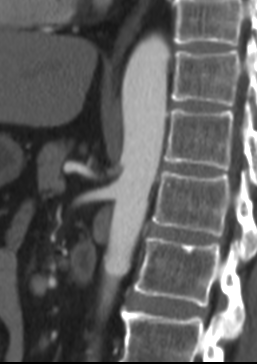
CT angiography of the abdomen, sagittal view.
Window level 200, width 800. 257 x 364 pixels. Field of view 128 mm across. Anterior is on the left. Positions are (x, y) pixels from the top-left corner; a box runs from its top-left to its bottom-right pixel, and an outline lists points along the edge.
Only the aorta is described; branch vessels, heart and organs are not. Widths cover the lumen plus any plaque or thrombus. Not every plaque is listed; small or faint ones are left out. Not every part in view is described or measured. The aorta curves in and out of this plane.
Findings:
Aorta from the diaphragm to the abdominal part outline (152, 36) (160, 38) (169, 51) (165, 71) (166, 115) (161, 152) (156, 174) (149, 189) (142, 225) (131, 249) (129, 267) (122, 275) (110, 277) (104, 265) (115, 205) (112, 187) (122, 167) (120, 157) (124, 136) (123, 79) (135, 49) (142, 41): no aneurysm, dissection or stenosis, up to about 22 mm wide on this picture.
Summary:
No aneurysm, dissection or stenosis here.